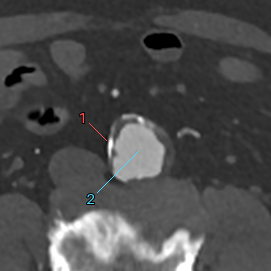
Transverse CT angiogram image through the abdomen.
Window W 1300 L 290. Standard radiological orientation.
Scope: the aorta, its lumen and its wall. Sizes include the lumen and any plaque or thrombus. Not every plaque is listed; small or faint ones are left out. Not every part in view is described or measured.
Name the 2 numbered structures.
1. Wall calcification in the abdominal aorta.
2. Lumen of the abdominal aorta.
No aneurysm, dissection or stenosis here. Calcified plaque and non-calcified plaque or thrombus.